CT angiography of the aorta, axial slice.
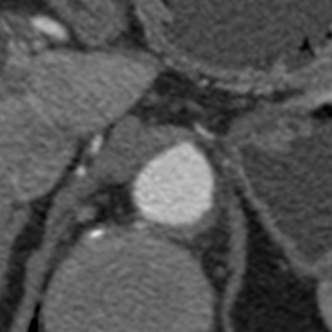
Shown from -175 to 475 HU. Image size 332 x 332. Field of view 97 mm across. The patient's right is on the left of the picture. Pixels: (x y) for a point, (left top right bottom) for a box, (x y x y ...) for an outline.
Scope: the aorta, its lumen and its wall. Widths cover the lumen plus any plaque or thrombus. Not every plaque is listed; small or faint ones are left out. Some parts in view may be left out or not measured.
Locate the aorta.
Outline (170 149 199 154 220 191 220 209 213 223 191 238 173 238 159 231 138 205 138 177 147 165).
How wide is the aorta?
26 x 24 mm.
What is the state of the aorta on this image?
Single lumen, without aneurysm or stenosis.
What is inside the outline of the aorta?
Patent lumen: (175 188). Non-calcified wall material: outline (213 184 220 191 220 209 205 231 191 238 173 238 154 226 154 220 175 225 198 218 209 207), along the left posterior wall, near 60 HU.